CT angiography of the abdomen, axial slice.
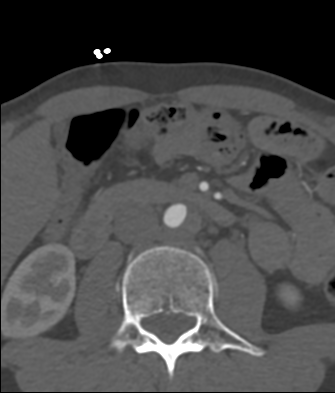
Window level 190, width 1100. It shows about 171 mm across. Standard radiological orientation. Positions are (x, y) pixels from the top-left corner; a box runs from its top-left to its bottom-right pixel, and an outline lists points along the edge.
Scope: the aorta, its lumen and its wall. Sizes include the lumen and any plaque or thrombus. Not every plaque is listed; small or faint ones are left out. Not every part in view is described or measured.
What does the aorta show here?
Abdominal aorta (164, 203)-(201, 240): dissection, measuring 20 by 19 mm. True lumen: (174, 216), along the right anterior wall, about 400 HU. Non-calcified wall material: (190, 227), along the left posterior wall.